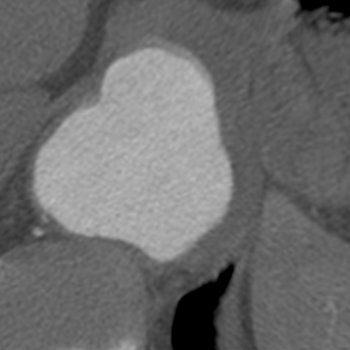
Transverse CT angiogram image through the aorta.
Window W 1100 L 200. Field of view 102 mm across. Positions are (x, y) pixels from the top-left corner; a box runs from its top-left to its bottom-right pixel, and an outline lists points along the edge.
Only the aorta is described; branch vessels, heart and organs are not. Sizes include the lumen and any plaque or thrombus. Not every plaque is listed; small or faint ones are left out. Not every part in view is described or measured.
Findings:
Aorta (36, 46)-(256, 259): aneurysmal, measuring 65 by 61 mm. Patent lumen: (162, 162), near 370 HU. Non-calcified plaque or thrombus: outline (126, 48) (133, 52) (106, 69) (99, 102) (78, 109) (54, 133) (50, 132) (54, 111) (73, 80) (101, 57), on the right anterior side; outline (101, 237) (133, 243) (146, 254) (135, 256) (108, 247) (100, 241), on the posterior side; outline (192, 54) (228, 78) (246, 105) (256, 136) (256, 170) (242, 207) (223, 231) (194, 248) (191, 243) (219, 220) (227, 207) (231, 170) (220, 145) (213, 87) (197, 70) (197, 62) (189, 59), along the left wall.
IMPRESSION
Aneurysm of the aorta. Non-calcified plaque or thrombus.